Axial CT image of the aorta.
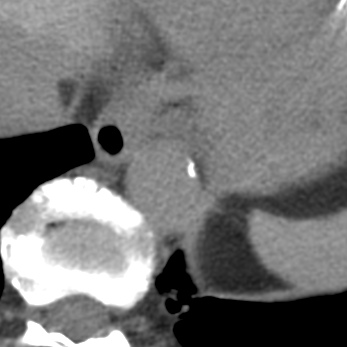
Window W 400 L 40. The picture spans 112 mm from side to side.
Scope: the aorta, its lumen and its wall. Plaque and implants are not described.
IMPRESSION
This is an unenhanced scan. The aortic blood measures about 60 HU. No significant aortic disease.